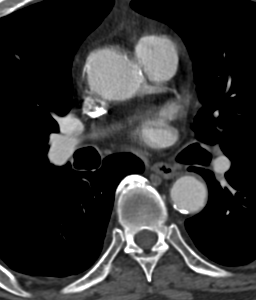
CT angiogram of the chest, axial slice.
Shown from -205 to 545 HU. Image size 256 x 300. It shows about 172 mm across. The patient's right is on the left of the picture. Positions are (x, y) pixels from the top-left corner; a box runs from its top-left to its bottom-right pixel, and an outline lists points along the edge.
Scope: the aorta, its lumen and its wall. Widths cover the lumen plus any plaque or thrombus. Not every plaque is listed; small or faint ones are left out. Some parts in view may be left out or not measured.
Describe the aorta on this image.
Ascending aorta outline (100, 50) (127, 53) (132, 61) (138, 62) (143, 68) (142, 75) (144, 78) (144, 86) (137, 89) (129, 97) (123, 99) (110, 99) (105, 103) (100, 103) (84, 74) (84, 66) (87, 58) (92, 53): not aneurysmal, dissected or narrowed, about 34 mm wide, cut at a slant. Wall calcification: (140, 73), along the left wall.
Descending thoracic aorta outline (183, 173) (198, 175) (205, 182) (207, 187) (207, 197) (204, 205) (189, 213) (178, 211) (173, 206) (169, 197) (171, 182) (178, 175): single lumen, without aneurysm or stenosis, measuring 28 by 26 mm. Lumen: outline (185, 176) (193, 177) (203, 185) (205, 190) (205, 196) (203, 200) (198, 203) (199, 207) (196, 210) (190, 211) (178, 207) (171, 196) (171, 190) (174, 184) (177, 180), near 290 HU. Non-calcified wall material: (197, 177), along the anterior wall, about 60 HU. Wall calcification: (183, 211), on the right posterior side.